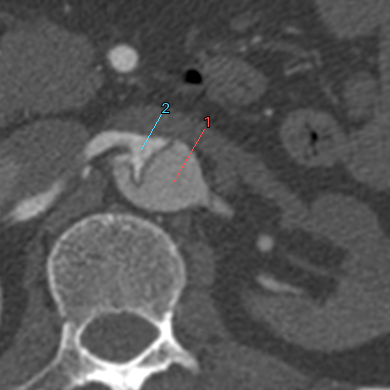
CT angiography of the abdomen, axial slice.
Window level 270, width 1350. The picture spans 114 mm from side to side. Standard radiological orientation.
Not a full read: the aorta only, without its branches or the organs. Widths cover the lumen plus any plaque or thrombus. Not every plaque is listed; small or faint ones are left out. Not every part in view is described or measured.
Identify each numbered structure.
1. False lumen of the abdominal aorta.
2. True lumen of the abdominal aorta.
Dissection of the abdominal aorta.